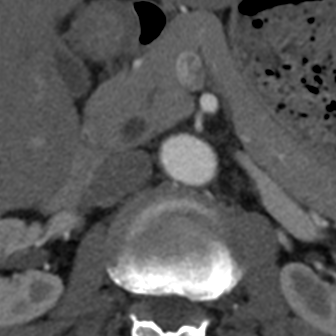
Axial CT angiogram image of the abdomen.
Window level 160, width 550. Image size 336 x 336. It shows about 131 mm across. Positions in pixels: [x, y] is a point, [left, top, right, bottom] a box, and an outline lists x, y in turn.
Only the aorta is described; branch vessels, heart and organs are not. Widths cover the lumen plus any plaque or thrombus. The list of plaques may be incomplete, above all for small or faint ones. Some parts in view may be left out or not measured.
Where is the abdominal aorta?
[162, 137, 214, 182].
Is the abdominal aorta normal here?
Single lumen, without aneurysm or stenosis.
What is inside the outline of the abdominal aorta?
Patent lumen: near 250 HU.
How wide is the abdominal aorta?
About 17 mm wide, cut at a slant.